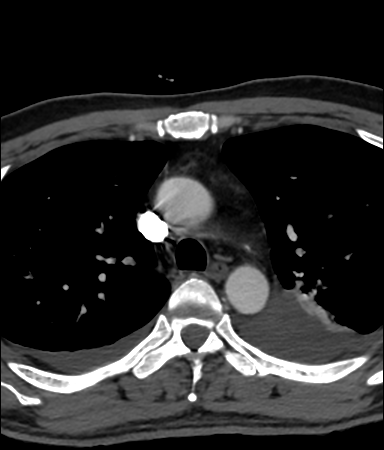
Axial CT angiography image of the chest.
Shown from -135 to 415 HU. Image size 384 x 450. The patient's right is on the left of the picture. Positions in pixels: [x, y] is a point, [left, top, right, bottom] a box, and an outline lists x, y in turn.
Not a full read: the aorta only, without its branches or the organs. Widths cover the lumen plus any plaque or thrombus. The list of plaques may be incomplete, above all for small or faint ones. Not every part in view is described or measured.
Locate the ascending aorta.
Outline [171, 179, 190, 179, 197, 182, 207, 192, 210, 206, 204, 218, 192, 224, 183, 221, 172, 222, 165, 218, 165, 210, 158, 208, 158, 195, 162, 185].
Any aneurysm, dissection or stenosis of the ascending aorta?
No aneurysm, dissection or stenosis.
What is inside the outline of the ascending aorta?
Patent lumen: about 200 HU.
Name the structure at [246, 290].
Patent lumen of the descending aorta.
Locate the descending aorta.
Outline [242, 267, 255, 270, 263, 276, 266, 282, 266, 296, 260, 308, 255, 311, 243, 312, 233, 303, 227, 293, 227, 283, 230, 277].
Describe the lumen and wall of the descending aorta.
Patent lumen: near 200 HU.
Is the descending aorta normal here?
Not aneurysmal, dissected or narrowed.